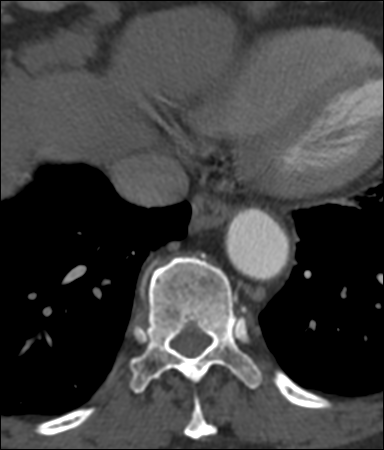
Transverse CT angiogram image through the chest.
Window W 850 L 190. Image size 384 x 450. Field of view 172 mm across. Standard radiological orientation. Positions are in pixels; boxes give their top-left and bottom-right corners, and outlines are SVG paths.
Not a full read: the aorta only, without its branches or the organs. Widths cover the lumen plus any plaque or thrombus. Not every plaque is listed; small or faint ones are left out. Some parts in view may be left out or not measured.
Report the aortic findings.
Descending aorta x1=227 y1=209 x2=288 y2=278: no aneurysm, dissection or stenosis, diameter about 30 mm. Contrast-filled lumen: near 340 HU.